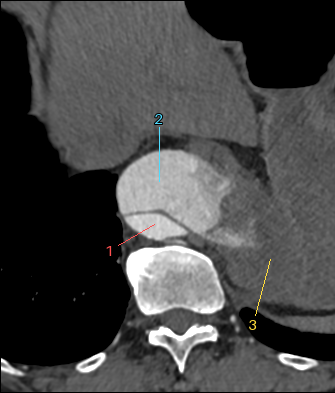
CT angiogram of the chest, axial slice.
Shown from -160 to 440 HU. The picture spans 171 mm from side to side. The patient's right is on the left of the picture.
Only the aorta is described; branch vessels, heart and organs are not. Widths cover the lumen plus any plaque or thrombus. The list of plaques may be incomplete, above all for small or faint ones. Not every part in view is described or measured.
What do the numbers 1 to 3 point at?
1. True lumen of the descending aorta.
2. False lumen of the descending aorta.
3. Non-calcified wall material in the descending aorta.
Aneurysm with dissection of the descending aorta.